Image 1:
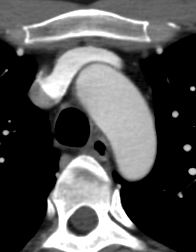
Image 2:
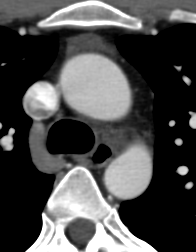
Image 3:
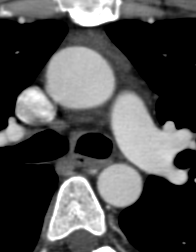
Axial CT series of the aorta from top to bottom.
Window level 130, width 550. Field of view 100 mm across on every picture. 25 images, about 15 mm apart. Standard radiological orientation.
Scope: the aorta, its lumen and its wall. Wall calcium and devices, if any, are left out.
Images 1-3 pass through the ascending aorta, aortic arch and descending thoracic aorta.
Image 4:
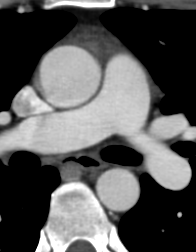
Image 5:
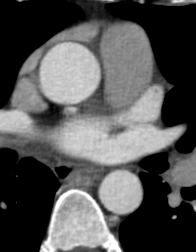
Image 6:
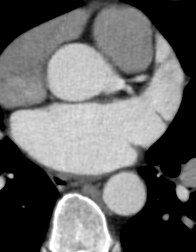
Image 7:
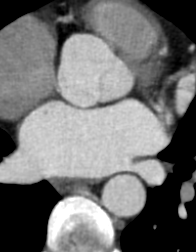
Images 4-7 pass through the ascending aorta and descending thoracic aorta.
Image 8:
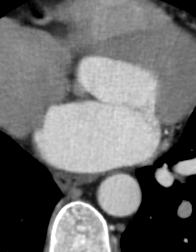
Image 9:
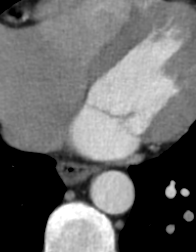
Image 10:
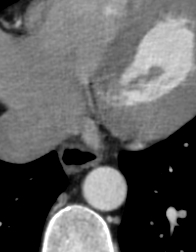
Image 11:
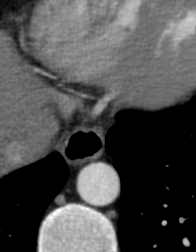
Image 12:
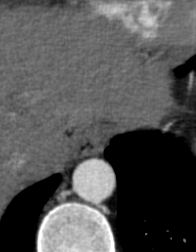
Images 8 to 12: proximal ascending aorta and descending thoracic aorta.
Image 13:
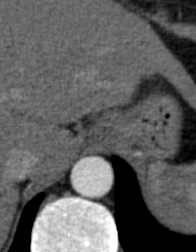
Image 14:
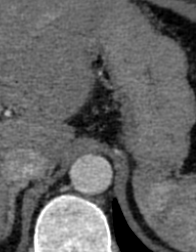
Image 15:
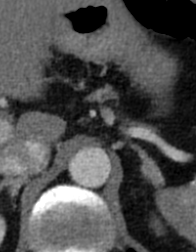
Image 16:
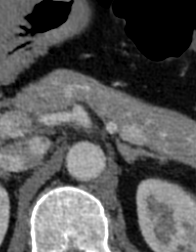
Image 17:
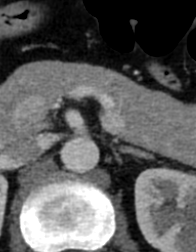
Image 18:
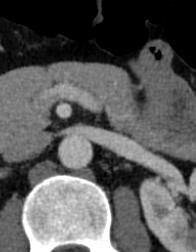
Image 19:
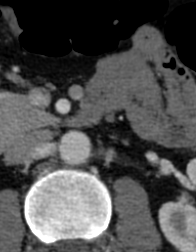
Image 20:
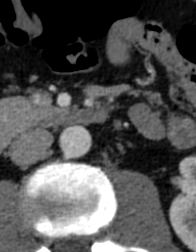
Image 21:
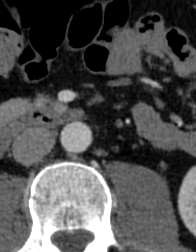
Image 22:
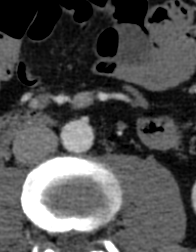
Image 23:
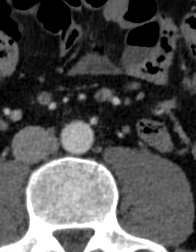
Images 19 to 23: abdominal aorta.
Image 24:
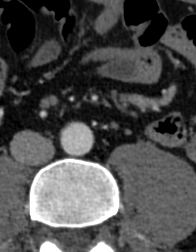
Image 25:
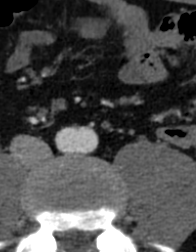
Images 24 to 25: abdominal aorta and aortic bifurcation.
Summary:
Contrast-enhanced, arterial phase. The aortic blood measures about 260 HU. Normal aorta; the patient is younger than 30.